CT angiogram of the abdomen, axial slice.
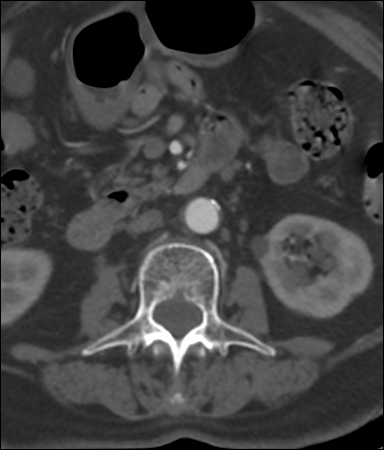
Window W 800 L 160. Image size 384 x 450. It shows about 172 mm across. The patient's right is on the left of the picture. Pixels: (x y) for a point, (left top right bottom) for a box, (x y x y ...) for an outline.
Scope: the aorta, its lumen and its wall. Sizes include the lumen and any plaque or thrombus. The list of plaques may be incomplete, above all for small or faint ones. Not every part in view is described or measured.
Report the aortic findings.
Abdominal aorta (186 200 216 231): not aneurysmal, dissected or narrowed, 15 x 14 mm. Contrast-filled lumen: about 320 HU. Calcified plaque: (213 202), on the left anterior side.